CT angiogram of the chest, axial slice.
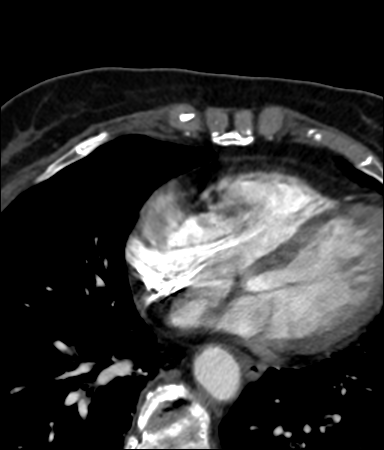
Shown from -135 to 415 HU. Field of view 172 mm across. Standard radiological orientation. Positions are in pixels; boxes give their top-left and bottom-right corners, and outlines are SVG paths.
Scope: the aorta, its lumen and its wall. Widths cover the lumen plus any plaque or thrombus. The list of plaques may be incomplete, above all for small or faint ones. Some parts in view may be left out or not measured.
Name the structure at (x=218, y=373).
Contrast-filled lumen of the descending aorta.
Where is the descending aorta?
x1=195 y1=348 x2=237 y2=399.
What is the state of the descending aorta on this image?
Not aneurysmal, dissected or narrowed.
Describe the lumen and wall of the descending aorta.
Contrast-filled lumen: about 280 HU.
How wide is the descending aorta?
Short axis about 19 mm (oblique cut).